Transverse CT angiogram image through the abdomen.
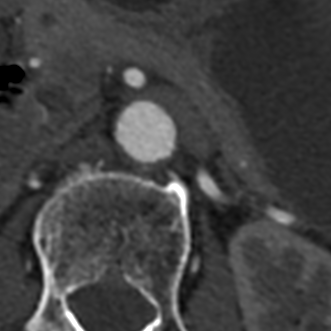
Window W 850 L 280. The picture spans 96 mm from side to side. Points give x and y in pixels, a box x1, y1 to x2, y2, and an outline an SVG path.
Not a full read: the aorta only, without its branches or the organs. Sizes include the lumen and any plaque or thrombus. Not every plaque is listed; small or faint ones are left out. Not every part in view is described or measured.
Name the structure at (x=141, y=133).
Contrast-filled lumen of the abdominal aorta.
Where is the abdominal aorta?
x1=118 y1=102 x2=173 y2=161.
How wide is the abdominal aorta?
Measuring 18 by 15 mm.
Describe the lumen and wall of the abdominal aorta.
Contrast-filled lumen: about 400 HU.
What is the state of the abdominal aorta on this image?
Not aneurysmal, dissected or narrowed.